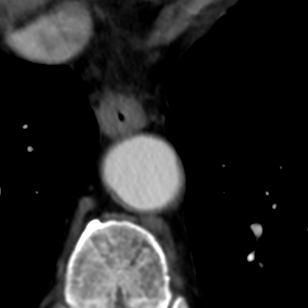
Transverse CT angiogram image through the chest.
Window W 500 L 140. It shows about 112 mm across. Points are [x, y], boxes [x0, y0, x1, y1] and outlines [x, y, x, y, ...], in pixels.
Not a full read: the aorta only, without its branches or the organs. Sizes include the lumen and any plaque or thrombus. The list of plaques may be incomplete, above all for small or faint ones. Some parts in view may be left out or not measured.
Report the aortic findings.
Descending aorta [104, 136, 180, 209]: not aneurysmal, dissected or narrowed, 29 x 26 mm. Patent lumen: near 260 HU.